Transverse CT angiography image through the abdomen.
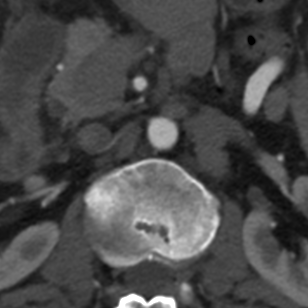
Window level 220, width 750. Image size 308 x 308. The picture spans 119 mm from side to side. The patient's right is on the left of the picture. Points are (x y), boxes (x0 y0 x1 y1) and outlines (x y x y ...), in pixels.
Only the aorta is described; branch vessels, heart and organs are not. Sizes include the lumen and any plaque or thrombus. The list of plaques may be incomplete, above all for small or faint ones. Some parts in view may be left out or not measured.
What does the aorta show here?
Abdominal aorta (149 118 174 147): unremarkable, 12 x 10 mm.